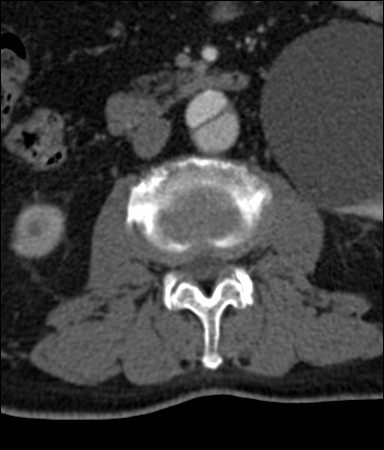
Axial CT angiogram image of the abdomen.
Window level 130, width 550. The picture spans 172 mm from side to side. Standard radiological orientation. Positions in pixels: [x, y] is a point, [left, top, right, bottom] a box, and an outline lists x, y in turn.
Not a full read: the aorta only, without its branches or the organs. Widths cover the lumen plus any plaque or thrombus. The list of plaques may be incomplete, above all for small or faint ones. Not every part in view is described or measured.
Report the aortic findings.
[{"segment": "abdominal aorta", "location": "[188, 92, 236, 149]", "finding": "dissection, with two lumens", "size": "27 x 22 mm", "true lumen": "outline [210, 92, 218, 92, 225, 99, 225, 104, 198, 125, 190, 126, 189, 105, 198, 95], on the right anterior side", "false lumen": "outline [225, 114, 233, 116, 236, 122, 233, 140, 221, 149, 204, 149, 198, 143, 197, 132], along the left posterior wall, near 170 HU", "non-calcified plaque or thrombus": "[226, 109], on the left anterior side, near 70 HU"}]